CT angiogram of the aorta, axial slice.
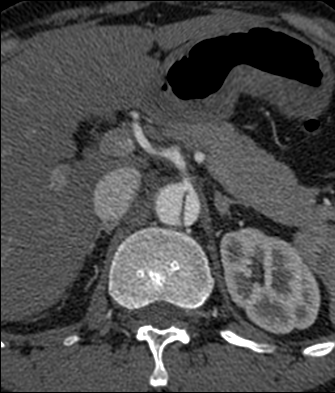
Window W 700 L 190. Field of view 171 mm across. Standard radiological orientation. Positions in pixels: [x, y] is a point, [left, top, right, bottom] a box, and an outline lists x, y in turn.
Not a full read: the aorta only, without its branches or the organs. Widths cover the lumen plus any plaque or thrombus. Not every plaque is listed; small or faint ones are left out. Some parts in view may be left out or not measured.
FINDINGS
Aorta outline [181, 178, 186, 178, 192, 184, 199, 203, 197, 216, 189, 226, 163, 222, 156, 210, 156, 200, 160, 191]: dissection, with two lumens, measuring 24 by 22 mm. True lumen: outline [190, 186, 197, 195, 199, 209, 193, 222, 186, 225, 183, 218, 186, 210, 186, 196, 189, 194, 186, 189], along the left wall, near 330 HU. False lumen: outline [182, 178, 186, 178, 191, 185, 182, 193, 180, 211, 177, 216, 178, 222, 175, 224, 163, 222, 156, 210, 157, 197, 166, 186, 181, 183], along the right wall, about 310 HU.
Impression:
Dissection of the aorta.